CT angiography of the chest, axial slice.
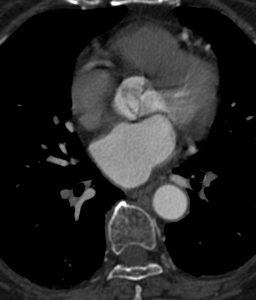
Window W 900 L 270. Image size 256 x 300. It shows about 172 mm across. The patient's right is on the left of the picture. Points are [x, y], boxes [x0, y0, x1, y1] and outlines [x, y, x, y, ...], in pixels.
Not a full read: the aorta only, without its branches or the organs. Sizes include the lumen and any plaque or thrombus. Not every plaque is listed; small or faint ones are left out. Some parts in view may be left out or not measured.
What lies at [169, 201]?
Contrast-filled lumen of the descending aorta.
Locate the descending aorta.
[153, 185, 186, 218].
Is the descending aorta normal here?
Not aneurysmal, dissected or narrowed.
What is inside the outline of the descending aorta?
Contrast-filled lumen: near 420 HU.
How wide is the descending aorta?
Measuring 23 by 22 mm.